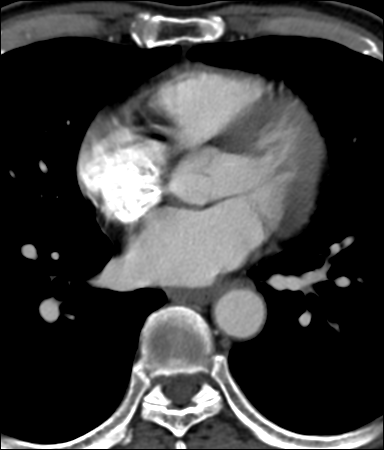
Transverse CT angiography image through the chest.
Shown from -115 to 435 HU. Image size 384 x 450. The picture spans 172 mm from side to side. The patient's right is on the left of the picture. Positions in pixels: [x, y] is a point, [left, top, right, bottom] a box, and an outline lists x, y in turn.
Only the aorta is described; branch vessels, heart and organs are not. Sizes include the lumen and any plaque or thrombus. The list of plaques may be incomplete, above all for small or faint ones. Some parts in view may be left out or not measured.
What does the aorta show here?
Descending aorta [216, 290, 263, 335]: no aneurysm, dissection or stenosis, about 21 mm across.